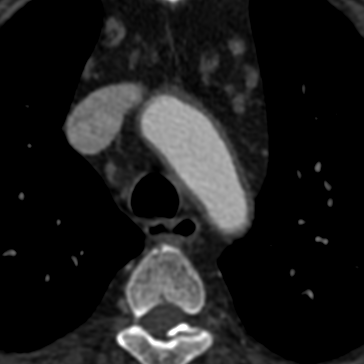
Transverse CT angiography image through the upper chest.
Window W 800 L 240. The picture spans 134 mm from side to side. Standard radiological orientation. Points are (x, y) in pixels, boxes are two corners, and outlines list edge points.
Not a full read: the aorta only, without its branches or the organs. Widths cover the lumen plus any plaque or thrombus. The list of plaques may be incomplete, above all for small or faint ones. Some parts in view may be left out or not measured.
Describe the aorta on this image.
Aortic arch: outline (157, 97) (174, 97) (199, 111) (222, 139) (244, 193) (245, 222) (240, 227) (219, 227) (161, 150) (144, 136) (142, 114)
- finding: single lumen, without aneurysm or stenosis
- size: seen along its length, about 20 mm in width
- patent lumen: near 350 HU